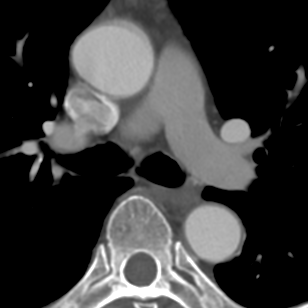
Axial CT angiography image of the chest.
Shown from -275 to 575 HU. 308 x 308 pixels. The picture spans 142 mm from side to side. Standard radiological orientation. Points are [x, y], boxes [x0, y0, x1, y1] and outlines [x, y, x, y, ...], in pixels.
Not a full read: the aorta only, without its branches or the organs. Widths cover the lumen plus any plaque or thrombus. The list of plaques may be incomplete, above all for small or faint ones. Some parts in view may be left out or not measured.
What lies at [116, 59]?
Contrast-filled lumen of the ascending aorta.
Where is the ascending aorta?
[73, 23, 152, 95].
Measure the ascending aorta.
37 x 33 mm.
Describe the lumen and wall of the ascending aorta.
Contrast-filled lumen: near 310 HU.
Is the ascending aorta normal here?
Borderline in width, below aneurysm size; no dissection or stenosis.
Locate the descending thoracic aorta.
[185, 206, 241, 261].
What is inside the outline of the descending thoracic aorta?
Contrast-filled lumen: about 320 HU.
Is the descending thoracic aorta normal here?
Single lumen, without aneurysm or stenosis.
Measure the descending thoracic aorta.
Diameter about 26 mm.